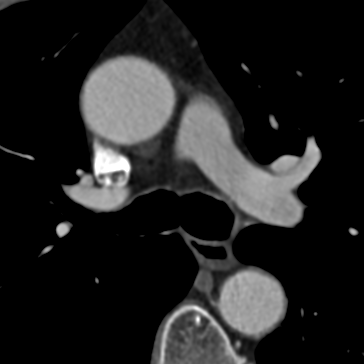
Transverse CT angiogram image through the chest.
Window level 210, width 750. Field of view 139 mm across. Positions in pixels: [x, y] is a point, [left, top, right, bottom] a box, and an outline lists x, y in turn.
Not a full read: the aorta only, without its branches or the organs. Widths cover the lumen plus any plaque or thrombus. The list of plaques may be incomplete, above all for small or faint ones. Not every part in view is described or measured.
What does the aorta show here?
Ascending aorta: outline [118, 56, 134, 56, 153, 63, 170, 80, 175, 92, 175, 102, 166, 124, 152, 138, 130, 145, 99, 138, 84, 120, 81, 106, 84, 83, 90, 74, 102, 63]
- finding: borderline in width, below aneurysm size; no dissection or stenosis
- size: about 35 mm across
Descending thoracic aorta: outline [245, 269, 257, 269, 271, 276, 281, 287, 284, 296, 284, 314, 261, 335, 248, 335, 236, 330, 218, 310, 222, 285]
- finding: single lumen, without aneurysm or stenosis
- size: 26 x 25 mm
- lumen: near 300 HU